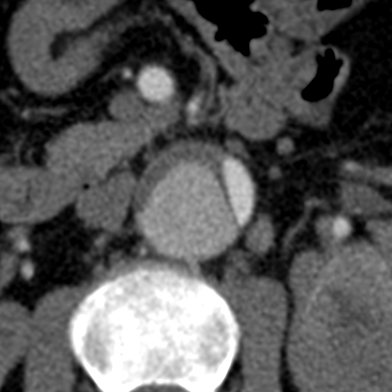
Transverse CT angiography image through the abdomen.
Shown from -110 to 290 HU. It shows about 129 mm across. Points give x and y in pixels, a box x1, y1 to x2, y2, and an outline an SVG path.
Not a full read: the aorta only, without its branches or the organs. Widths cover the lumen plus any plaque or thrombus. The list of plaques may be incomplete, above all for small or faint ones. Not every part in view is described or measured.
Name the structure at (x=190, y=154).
Non-calcified wall material in the abdominal aorta.
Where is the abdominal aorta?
x1=139 y1=146 x2=252 y2=263.
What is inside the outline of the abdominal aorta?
True lumen: outline M225 156L238 160L252 183L250 214L240 215L246 218L244 223L233 212L226 193L222 174Z, on the left side, about 190 HU. False lumen: outline M181 162L206 166L211 171L223 193L225 207L220 210L236 226L234 238L223 249L211 255H194V263L182 255L172 257L162 253L143 232L139 222V214L149 205L157 183Z, on the right posterior side, about 120 HU. Non-calcified wall material: outline M182 146H207L216 150L223 180L214 178L207 163L199 165L197 161L190 163L182 159L156 183L147 203L142 204L141 186L149 168L163 154Z, along the anterior wall.
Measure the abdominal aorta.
39 x 36 mm.
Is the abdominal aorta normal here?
Dissected, with a true and a false lumen.